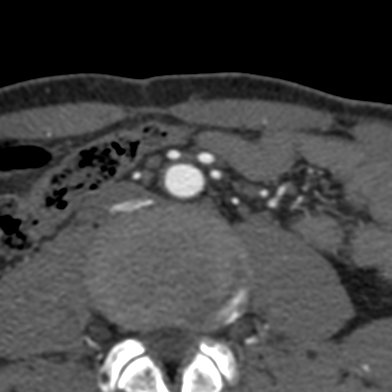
Transverse CT angiogram image through the abdomen.
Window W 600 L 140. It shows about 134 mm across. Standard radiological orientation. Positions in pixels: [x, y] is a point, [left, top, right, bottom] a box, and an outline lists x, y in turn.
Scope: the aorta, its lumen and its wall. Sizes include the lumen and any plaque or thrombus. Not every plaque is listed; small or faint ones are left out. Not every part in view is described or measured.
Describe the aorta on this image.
Abdominal aorta outline [173, 164, 191, 164, 197, 168, 203, 174, 203, 188, 193, 196, 171, 194, 165, 186, 165, 170]: single lumen, without aneurysm or stenosis, about 11 mm wide, cut at a slant.